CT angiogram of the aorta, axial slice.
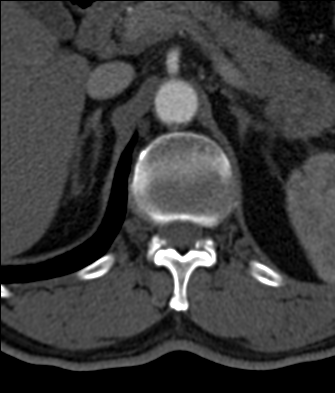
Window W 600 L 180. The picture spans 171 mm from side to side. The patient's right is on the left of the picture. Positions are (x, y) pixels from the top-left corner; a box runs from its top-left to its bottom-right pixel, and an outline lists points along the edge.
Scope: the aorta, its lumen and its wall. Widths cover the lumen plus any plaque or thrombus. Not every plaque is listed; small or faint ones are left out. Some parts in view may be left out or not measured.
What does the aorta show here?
[{"segment": "aorta", "location": "outline (168, 81) (182, 81) (189, 85) (195, 93) (197, 110) (193, 118) (185, 125) (165, 125) (157, 118) (153, 110) (155, 95)", "finding": "no aneurysm, dissection or stenosis", "size": "measuring 24 by 23 mm", "non-calcified plaque or thrombus": "(174, 124), on the posterior side"}]